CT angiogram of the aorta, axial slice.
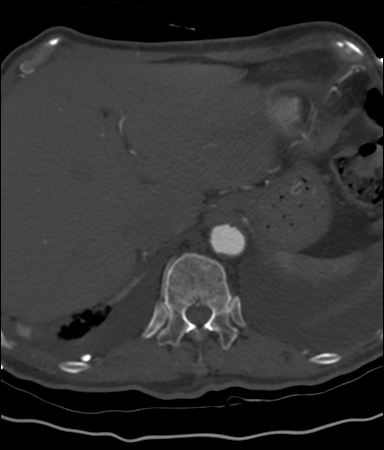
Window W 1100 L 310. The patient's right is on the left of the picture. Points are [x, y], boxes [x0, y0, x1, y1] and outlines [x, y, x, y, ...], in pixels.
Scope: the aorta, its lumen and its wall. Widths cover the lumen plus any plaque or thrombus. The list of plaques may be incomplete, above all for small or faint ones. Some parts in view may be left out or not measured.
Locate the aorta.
[210, 224, 245, 255].
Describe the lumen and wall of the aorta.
Patent lumen: near 450 HU.
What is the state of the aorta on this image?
No aneurysm, dissection or stenosis.